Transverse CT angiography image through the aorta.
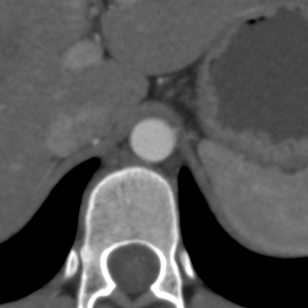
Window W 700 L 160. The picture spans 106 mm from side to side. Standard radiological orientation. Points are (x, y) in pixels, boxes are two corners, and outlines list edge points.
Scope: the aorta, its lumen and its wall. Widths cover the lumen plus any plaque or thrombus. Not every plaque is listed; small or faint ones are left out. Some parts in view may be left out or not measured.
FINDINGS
Aorta (131, 120)-(171, 160): not aneurysmal, dissected or narrowed, measuring 14 by 14 mm. Patent lumen: about 280 HU.
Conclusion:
No aneurysm, dissection or stenosis here.